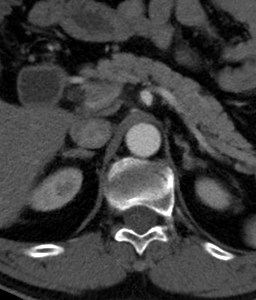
Axial CT angiography image of the aorta.
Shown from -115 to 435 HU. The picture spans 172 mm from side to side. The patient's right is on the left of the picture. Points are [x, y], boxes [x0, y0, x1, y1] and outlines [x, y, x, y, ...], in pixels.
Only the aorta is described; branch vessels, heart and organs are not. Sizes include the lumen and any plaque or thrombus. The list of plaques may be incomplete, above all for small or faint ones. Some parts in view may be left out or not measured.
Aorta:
Aorta [128, 124, 159, 155]: no aneurysm, dissection or stenosis, 22 x 21 mm.
Impression:
No aneurysm, dissection or stenosis here.